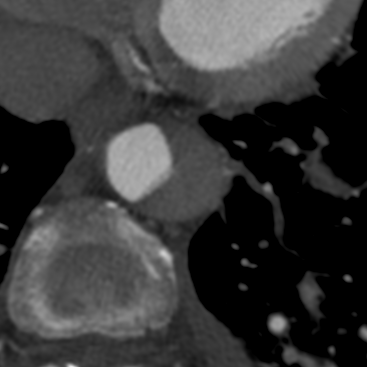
Axial CT angiography image of the aorta.
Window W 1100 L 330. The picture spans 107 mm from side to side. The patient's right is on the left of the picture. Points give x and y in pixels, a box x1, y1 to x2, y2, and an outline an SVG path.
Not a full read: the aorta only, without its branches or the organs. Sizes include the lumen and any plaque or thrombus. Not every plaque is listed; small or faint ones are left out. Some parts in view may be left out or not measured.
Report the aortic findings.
Aorta: outline M139 125L185 127L209 147L213 155V188L195 211L185 216H157L139 202L127 200L111 184L106 172L108 144L118 134Z
- finding: dissection
- size: about 26 mm wide, cut at a slant
- true lumen: outline M139 125H155L160 130L172 165L165 167L170 171L167 179L137 200H127L108 178L106 149L118 134Z, along the right wall, near 490 HU
- non-calcified plaque or thrombus: outline M161 127H185L213 155V188L209 197L185 216H157L139 202L141 196L173 172V158Z, along the left wall